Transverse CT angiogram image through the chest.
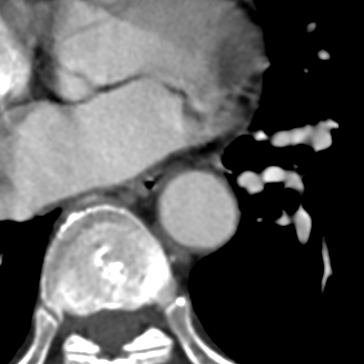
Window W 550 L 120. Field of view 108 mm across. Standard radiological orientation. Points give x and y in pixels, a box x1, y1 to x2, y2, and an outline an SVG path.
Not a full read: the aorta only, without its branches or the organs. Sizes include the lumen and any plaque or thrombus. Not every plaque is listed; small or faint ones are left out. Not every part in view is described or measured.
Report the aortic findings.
Descending aorta outline M204 175H218L234 189L241 205V219L234 235L223 246L207 253H193L177 246L165 234L158 207L180 179Z: single lumen, without aneurysm or stenosis, diameter about 24 mm. Lumen: near 240 HU.